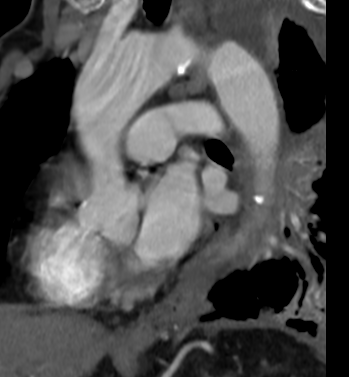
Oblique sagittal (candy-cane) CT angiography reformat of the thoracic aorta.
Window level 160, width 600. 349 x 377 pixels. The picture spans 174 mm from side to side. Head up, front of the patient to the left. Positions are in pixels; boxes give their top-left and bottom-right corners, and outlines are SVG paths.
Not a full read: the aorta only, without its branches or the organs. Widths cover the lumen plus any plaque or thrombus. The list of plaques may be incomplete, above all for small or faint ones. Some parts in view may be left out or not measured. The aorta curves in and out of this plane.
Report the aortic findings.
[{"segment": "aorta from the ascending part to the descending thoracic part", "location": "outline M175 25L236 41L272 86L279 169L277 184L269 186L273 209L262 225L244 224L257 190L248 170L255 154L202 73L173 75L175 80L157 88L118 139L123 181L93 182L73 115L86 61L124 36L168 34Z", "finding": "single lumen, without dissection or stenosis; this cut does not show the true width", "size": "greatest width here about 34 mm", "non-calcified plaque or thrombus": "outline M187 31H192L198 39H202L204 35H213L220 37L223 41L214 50H208L196 45L186 33Z; outline M250 159L254 160L258 169L259 179L254 184L252 183V172L248 169Z; outline M269 196L272 197L273 209L260 217L264 224L246 225L244 220L250 217L249 212L252 209L250 201L254 199L258 206H264Z", "wall calcification": "(x=181, y=70); (x=258, y=199)"}]